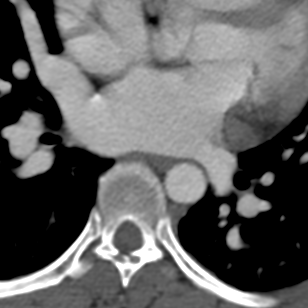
Axial CT angiography image of the chest.
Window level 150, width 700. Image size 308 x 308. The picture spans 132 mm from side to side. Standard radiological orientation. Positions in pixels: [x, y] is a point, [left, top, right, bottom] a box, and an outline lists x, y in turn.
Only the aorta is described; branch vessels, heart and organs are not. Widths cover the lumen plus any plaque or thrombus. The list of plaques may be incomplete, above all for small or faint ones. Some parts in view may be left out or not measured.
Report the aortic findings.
Descending aorta: [167, 165, 203, 200]
- finding: unremarkable
- size: diameter about 16 mm